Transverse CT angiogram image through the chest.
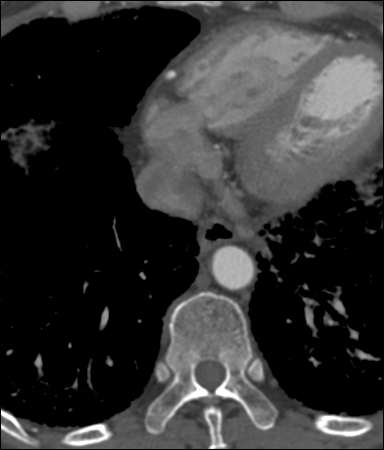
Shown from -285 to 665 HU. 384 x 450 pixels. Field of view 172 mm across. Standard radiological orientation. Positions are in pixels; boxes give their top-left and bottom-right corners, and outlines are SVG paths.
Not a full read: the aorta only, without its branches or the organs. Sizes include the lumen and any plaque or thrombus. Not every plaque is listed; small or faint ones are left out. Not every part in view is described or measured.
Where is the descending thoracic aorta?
x1=213 y1=246 x2=252 y2=288.
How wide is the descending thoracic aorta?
Measuring 20 by 18 mm.
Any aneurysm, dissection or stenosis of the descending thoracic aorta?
Unremarkable.
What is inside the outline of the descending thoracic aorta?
Lumen: about 370 HU.